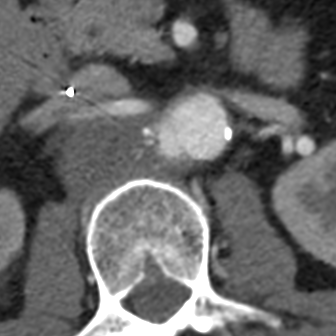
Transverse CT angiography image through the abdomen.
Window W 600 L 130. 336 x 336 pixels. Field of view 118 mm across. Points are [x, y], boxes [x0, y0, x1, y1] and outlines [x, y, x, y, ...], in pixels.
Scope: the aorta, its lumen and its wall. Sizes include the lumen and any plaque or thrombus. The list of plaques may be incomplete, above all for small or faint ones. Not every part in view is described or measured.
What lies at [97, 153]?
Non-calcified wall material in the abdominal aorta.
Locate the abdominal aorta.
Outline [195, 97, 215, 99, 223, 107, 225, 121, 230, 127, 230, 140, 188, 172, 161, 180, 142, 178, 118, 183, 102, 193, 79, 193, 60, 178, 56, 170, 56, 147, 79, 118, 100, 110, 135, 114, 146, 106, 177, 106].
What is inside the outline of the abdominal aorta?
Contrast-filled lumen: outline [195, 97, 214, 99, 213, 109, 225, 113, 221, 148, 211, 157, 200, 158, 186, 151, 177, 156, 162, 153, 161, 125, 172, 117, 177, 106], near 290 HU. Non-calcified wall material: [97, 153]. Calcified plaque: [228, 134].
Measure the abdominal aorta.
Long axis about 63 mm.
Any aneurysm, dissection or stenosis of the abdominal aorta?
Aneurysmal dilatation.